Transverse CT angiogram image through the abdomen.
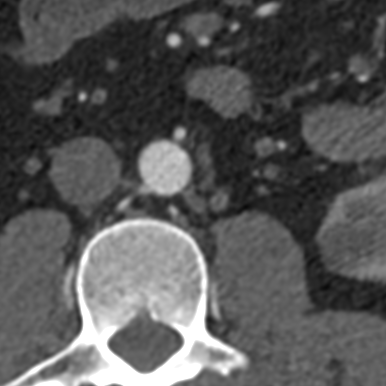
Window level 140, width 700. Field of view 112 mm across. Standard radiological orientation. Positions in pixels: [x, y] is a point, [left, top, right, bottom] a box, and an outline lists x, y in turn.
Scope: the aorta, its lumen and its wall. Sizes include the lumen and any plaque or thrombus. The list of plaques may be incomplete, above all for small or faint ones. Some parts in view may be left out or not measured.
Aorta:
Abdominal aorta [141, 144, 188, 193]: normal, 15 x 14 mm. Lumen: near 290 HU.
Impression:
Normal aorta here.